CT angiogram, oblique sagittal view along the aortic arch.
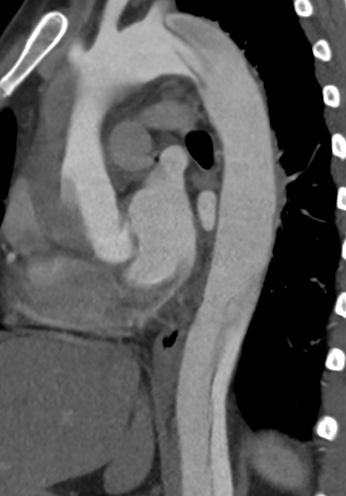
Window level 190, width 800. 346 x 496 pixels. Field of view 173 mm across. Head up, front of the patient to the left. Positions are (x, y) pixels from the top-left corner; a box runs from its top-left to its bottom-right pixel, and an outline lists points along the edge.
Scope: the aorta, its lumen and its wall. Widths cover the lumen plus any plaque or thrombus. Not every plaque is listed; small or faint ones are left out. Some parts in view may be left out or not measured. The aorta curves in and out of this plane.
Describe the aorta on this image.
Aorta from the arch to the diaphragm outline (147, 14) (194, 17) (225, 35) (240, 54) (257, 86) (268, 124) (274, 183) (271, 239) (224, 396) (225, 445) (232, 495) (184, 495) (177, 416) (185, 345) (205, 298) (215, 254) (225, 174) (224, 145) (193, 78) (176, 72) (151, 79) (132, 74) (121, 31) (143, 21): dissection, with two lumens, up to about 30 mm wide on this picture. True lumen: (152, 50); (221, 467). False lumen: (247, 179), about 280 HU.